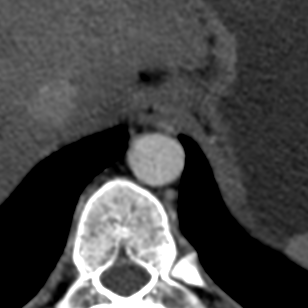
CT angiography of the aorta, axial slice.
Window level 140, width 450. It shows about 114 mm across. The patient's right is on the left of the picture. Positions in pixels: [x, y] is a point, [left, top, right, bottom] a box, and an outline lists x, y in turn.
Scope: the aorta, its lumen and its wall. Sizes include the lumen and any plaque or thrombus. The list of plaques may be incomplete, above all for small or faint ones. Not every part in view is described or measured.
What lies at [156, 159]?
Contrast-filled lumen of the aorta.
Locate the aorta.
Outline [143, 135, 165, 135, 180, 145, 183, 165, 171, 181, 150, 185, 135, 175, 128, 154, 132, 144].
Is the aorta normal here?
Normal.
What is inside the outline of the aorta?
Contrast-filled lumen: near 200 HU.
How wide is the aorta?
Diameter about 20 mm.